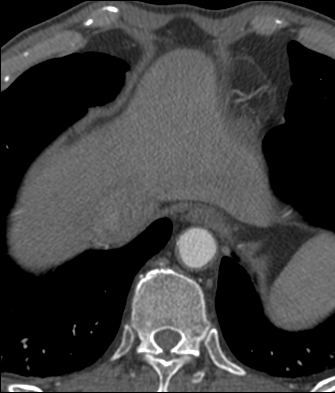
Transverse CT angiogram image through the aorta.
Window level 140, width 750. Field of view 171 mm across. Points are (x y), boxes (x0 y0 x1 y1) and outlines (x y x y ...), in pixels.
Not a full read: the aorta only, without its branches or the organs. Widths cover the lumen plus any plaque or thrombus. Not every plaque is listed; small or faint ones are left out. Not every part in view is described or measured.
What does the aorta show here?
Aorta (179 229 215 266): single lumen, without aneurysm or stenosis, diameter about 19 mm.